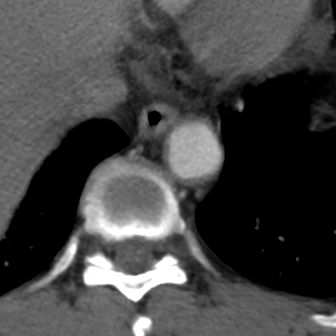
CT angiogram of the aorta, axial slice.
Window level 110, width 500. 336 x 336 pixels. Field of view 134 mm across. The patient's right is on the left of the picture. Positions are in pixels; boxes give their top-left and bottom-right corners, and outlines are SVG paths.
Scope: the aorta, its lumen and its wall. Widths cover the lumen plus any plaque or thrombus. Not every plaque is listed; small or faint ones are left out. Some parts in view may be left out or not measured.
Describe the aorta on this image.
Aorta x1=164 y1=123 x2=220 y2=183: not aneurysmal, dissected or narrowed, diameter about 23 mm. Non-calcified plaque or thrombus: (x=197, y=180), on the posterior side, about 50 HU.